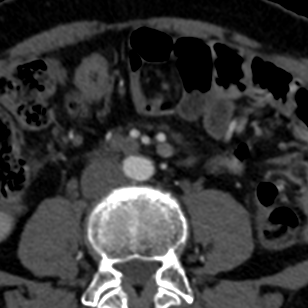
CT angiography of the abdomen, axial slice.
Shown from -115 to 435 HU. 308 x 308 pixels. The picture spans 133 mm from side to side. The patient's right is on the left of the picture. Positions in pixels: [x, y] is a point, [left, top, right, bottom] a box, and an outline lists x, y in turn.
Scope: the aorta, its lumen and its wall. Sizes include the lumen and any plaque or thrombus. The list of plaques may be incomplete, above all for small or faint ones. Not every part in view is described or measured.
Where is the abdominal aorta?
[125, 158, 152, 178].
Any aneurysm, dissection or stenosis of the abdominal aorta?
Single lumen, without aneurysm or stenosis.
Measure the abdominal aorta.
Short axis about 9 mm (oblique cut).
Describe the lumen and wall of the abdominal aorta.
Patent lumen: near 240 HU.